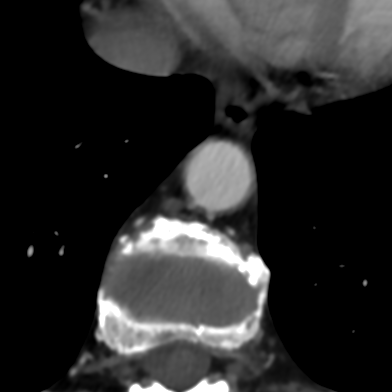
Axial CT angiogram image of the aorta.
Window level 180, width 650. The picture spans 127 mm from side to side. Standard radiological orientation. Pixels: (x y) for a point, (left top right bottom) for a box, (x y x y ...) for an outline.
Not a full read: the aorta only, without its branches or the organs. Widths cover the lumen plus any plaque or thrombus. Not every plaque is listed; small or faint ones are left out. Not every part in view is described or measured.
Findings:
Aorta (185 141 252 210): not aneurysmal, dissected or narrowed, measuring 23 by 22 mm. Lumen: near 270 HU.
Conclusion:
No aneurysm, dissection or stenosis here.